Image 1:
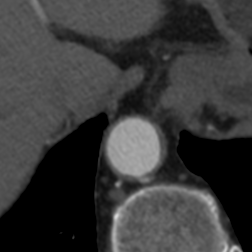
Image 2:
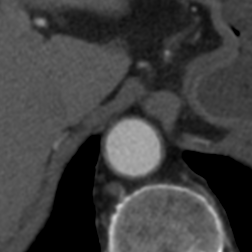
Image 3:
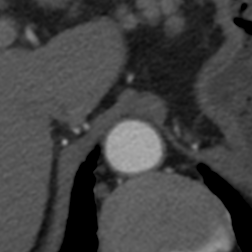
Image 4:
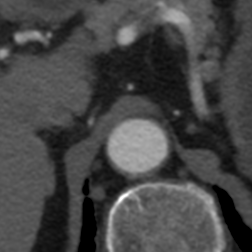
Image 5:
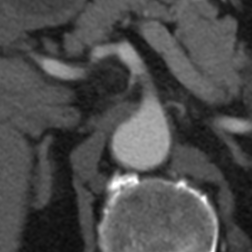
Consecutive axial CT angiogram images running from head to feet.
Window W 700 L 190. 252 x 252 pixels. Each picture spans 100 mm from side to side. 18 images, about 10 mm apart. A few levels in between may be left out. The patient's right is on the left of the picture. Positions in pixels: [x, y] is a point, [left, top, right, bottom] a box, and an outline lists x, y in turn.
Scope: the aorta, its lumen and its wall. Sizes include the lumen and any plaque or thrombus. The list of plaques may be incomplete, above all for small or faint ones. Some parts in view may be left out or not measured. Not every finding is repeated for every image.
Image 2. Aorta [107, 119, 160, 174]: single lumen, without aneurysm or stenosis, 23 x 21 mm.
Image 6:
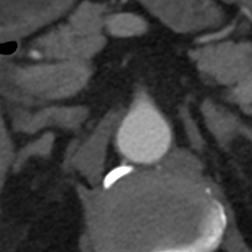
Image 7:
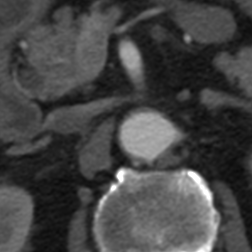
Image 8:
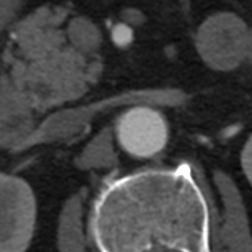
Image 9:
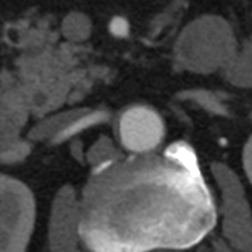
Image 7. Aorta [120, 112, 176, 159]: not aneurysmal, dissected or narrowed, 22 x 19 mm.
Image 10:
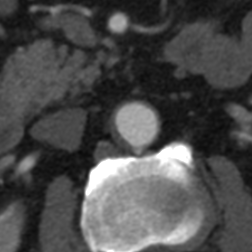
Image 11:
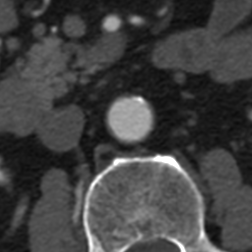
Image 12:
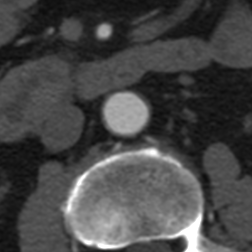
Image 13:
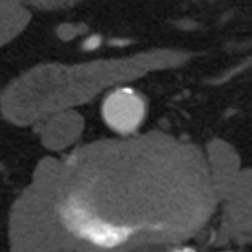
Image 12. Abdominal aorta [103, 89, 151, 137]: not aneurysmal, dissected or narrowed, measuring 20 by 19 mm. Patent lumen: [125, 113].
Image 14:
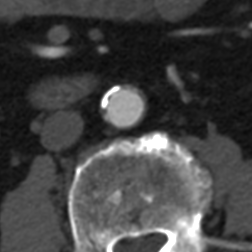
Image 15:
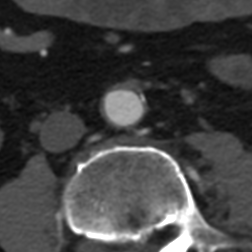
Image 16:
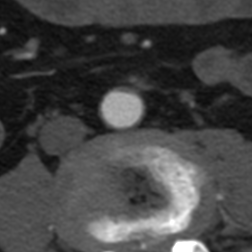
Image 16. Abdominal aorta [102, 87, 143, 128]: single lumen, without aneurysm or stenosis, 18 x 17 mm. Patent lumen: [121, 109].
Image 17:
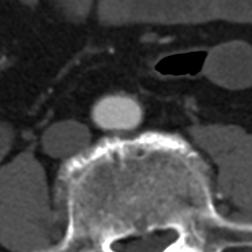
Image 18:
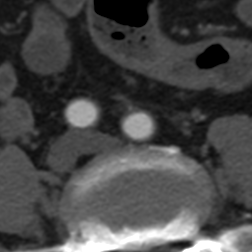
Image 18. Left iliac artery [132, 120]: no dissection or stenosis seen.
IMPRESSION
No aneurysm, dissection or stenosis on these images. Atherosclerosis, with calcified plaque and non-calcified plaque or thrombus.